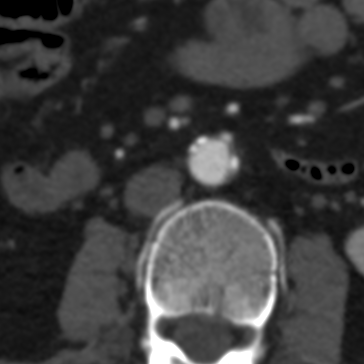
Axial CT angiogram image of the abdomen.
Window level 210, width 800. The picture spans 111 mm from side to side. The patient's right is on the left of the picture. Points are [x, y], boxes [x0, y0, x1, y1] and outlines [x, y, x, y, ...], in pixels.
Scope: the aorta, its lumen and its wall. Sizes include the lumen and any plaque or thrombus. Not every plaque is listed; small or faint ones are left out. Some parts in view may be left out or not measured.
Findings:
Abdominal aorta outline [197, 140, 221, 140, 233, 156, 233, 167, 219, 183, 201, 181, 192, 172, 192, 145]: not aneurysmal, dissected or narrowed, diameter about 13 mm.
Summary:
No aneurysm, dissection or stenosis here.